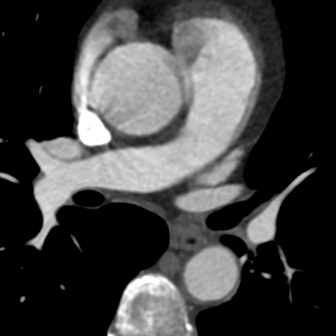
Transverse CT angiogram image through the chest.
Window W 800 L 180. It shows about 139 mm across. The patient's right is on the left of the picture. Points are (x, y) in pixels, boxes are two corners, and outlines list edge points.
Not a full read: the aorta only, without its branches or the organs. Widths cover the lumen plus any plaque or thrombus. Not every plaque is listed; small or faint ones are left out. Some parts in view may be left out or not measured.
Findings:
Ascending aorta (94, 42)-(189, 134): borderline in width, below aneurysm size; no dissection or stenosis, 38 x 37 mm.
Descending thoracic aorta (185, 247)-(236, 300): no aneurysm, dissection or stenosis, 23 x 20 mm.
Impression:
Borderline calibre of the ascending aorta.